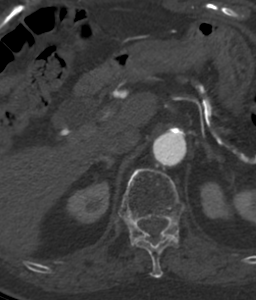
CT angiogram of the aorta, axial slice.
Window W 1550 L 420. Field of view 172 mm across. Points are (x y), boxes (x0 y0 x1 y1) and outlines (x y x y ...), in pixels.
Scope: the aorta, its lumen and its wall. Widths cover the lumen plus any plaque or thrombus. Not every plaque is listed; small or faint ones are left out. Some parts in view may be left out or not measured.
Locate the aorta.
(153 125 185 165).
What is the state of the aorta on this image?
No aneurysm, dissection or stenosis.
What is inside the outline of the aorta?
Patent lumen: (169 148). Calcified plaque: (175 130), on the anterior side.
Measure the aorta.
Short axis about 22 mm (oblique cut).